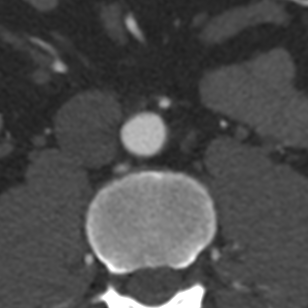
Transverse CT angiography image through the abdomen.
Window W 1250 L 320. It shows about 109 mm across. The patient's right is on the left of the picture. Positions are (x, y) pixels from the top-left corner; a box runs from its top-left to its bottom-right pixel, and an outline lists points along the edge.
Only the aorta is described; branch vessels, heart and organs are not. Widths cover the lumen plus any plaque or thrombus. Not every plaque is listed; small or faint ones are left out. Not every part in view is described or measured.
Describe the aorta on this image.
Abdominal aorta: (121, 114)-(166, 154)
- finding: normal
- size: diameter about 16 mm